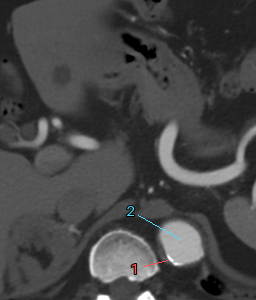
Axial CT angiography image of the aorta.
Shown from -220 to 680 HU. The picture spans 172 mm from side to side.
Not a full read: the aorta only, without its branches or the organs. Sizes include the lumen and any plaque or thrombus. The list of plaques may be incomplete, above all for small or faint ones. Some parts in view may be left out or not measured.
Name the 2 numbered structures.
1. Wall calcification in the aorta.
2. Lumen of the aorta.
Mild dilatation of the aorta. Atherosclerosis, with aortic wall calcification.